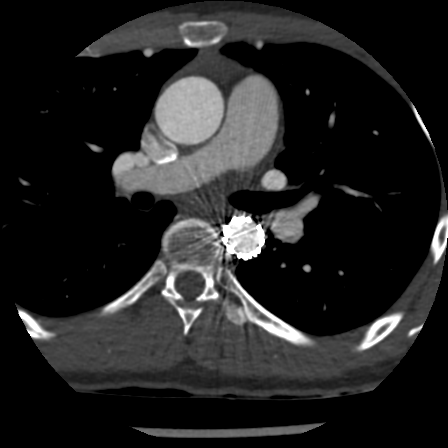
Axial CT image of the chest.
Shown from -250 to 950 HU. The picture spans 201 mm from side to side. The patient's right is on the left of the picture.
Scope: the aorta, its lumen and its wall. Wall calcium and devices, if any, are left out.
The image passes through the ascending aorta and descending aorta.
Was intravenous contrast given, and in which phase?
This is an arterial-phase CT angiogram. Attenuation in the aorta is near 580 HU.